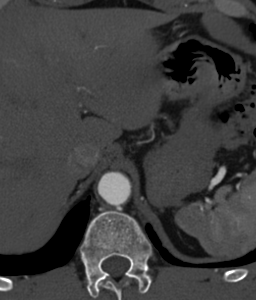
CT angiography of the aorta, axial slice.
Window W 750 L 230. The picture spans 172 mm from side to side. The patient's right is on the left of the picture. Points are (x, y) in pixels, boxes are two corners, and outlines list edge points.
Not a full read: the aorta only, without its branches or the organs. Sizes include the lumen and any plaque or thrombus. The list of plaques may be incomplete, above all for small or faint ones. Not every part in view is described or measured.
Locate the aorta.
(98, 172)-(130, 204).
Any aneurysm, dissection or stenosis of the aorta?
No aneurysm, dissection or stenosis.
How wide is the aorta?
Measuring 23 by 21 mm.
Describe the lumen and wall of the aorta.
Contrast-filled lumen: about 360 HU.